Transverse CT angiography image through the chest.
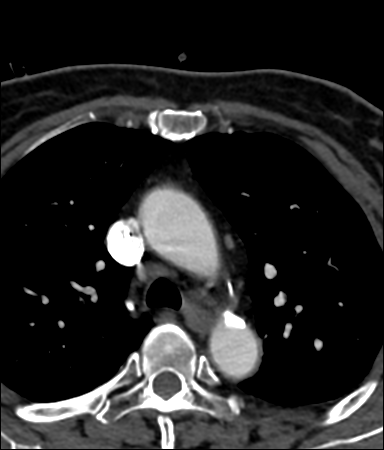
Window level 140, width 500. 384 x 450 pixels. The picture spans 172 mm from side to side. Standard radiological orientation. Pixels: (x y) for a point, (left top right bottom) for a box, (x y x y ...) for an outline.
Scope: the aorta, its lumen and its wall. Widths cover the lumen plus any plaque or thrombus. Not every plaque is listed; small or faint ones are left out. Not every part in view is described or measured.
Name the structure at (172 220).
Patent lumen of the ascending aorta.
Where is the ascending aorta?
(143 191 215 269).
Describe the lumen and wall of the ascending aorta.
Patent lumen: about 250 HU.
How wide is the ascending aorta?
About 26 mm wide, cut at a slant.
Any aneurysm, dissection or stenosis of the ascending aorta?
Not aneurysmal, dissected or narrowed.
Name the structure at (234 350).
Patent lumen of the descending aorta.
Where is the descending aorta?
(212 315 255 374).
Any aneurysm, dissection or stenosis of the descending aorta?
Single lumen, without aneurysm or stenosis.
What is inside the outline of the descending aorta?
Patent lumen: near 250 HU. Wall calcification: (241 323), on the anterior side.
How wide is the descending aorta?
About 19 mm wide, cut at a slant.